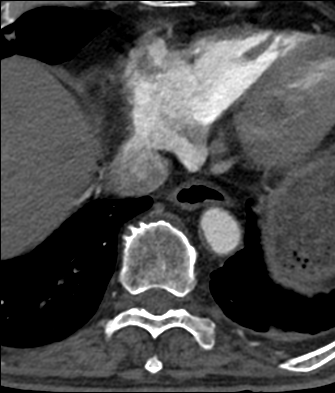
CT angiography of the chest, axial slice.
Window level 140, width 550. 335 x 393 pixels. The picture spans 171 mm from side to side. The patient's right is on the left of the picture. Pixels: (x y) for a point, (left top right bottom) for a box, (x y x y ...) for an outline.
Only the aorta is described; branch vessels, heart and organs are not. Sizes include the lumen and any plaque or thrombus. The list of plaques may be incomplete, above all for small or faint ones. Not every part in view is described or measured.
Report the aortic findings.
Descending aorta: (202 210 237 252)
- finding: no aneurysm, dissection or stenosis
- size: about 18 mm wide, cut at a slant